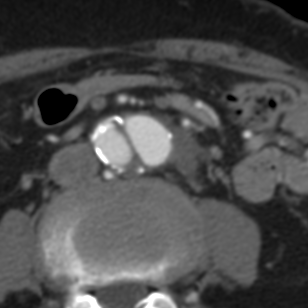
CT angiogram of the abdomen, axial slice.
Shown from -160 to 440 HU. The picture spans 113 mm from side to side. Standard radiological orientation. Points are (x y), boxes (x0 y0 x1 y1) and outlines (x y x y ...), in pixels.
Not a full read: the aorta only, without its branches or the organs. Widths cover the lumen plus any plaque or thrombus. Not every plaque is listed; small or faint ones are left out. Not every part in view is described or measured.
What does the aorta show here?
Abdominal aorta (93 114 172 175): dissection, short axis about 22 mm (oblique cut). True lumen: (149 139), on the left side. False lumen: outline (112 128 121 133 128 144 128 162 118 169 112 167 100 144 100 136), on the right side, near 280 HU. Non-calcified plaque or thrombus: (120 128), on the right anterior side; outline (134 152 141 158 139 166 135 173 122 175 121 167 131 160), on the posterior side. Calcified plaque: (98 151), along the right wall.